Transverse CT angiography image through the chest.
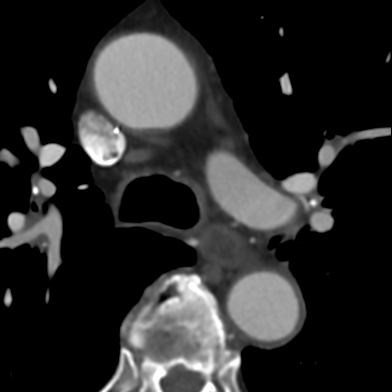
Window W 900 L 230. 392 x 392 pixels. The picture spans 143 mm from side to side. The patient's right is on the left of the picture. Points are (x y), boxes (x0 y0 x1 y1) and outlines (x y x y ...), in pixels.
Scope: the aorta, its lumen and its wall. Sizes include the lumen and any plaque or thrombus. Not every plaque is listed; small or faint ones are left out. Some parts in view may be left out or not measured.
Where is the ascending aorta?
(95 35 194 128).
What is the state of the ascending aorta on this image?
Slightly wide (borderline), with no dissection or stenosis.
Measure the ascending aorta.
Measuring 38 by 34 mm.
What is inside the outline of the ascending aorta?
Lumen: near 360 HU.
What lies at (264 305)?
Lumen of the descending aorta.
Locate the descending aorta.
(228 273 297 338).
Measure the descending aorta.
Diameter about 25 mm.
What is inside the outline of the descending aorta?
Lumen: near 340 HU.
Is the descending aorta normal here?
No aneurysm, dissection or stenosis.